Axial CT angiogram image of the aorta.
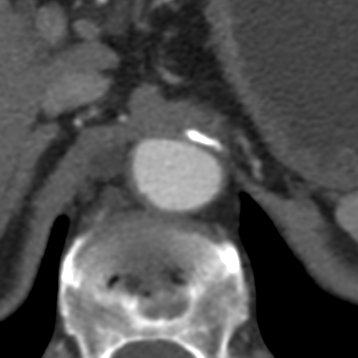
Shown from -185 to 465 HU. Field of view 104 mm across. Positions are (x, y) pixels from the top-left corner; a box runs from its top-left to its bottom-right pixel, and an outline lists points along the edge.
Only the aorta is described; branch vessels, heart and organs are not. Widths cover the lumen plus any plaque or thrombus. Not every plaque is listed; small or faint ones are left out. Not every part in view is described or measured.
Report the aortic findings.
Aorta: outline (187, 129) (201, 129) (217, 143) (217, 190) (191, 209) (162, 209) (138, 190) (133, 176) (136, 148) (148, 138) (178, 141)
- finding: no aneurysm, dissection or stenosis
- size: 26 x 23 mm
- calcified plaque: (194, 135), along the left anterior wall